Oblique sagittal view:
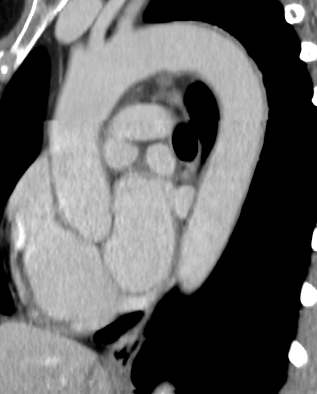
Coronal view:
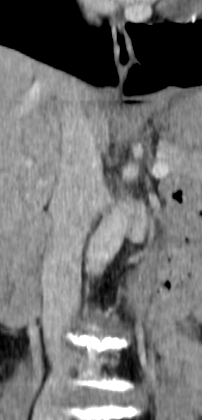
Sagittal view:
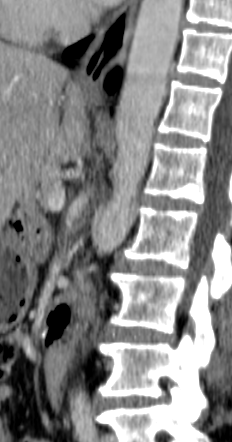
CT of the aorta, lengthwise reformats of the chest and abdomen.
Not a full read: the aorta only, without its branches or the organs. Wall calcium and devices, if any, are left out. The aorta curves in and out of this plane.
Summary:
This is a venous-phase CT. Attenuation in the aorta is near 160 HU. No aneurysm or dissection.